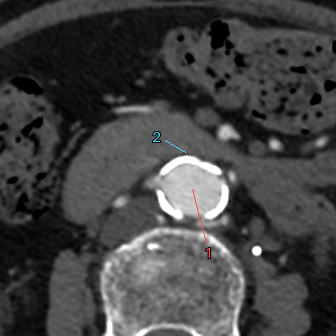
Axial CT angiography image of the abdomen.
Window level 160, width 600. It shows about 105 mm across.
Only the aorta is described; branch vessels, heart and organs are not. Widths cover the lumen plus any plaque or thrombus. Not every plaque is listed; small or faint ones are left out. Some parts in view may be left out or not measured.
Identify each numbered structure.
1. Lumen of the abdominal aorta.
2. Calcified plaque in the abdominal aorta.
No aneurysm, dissection or stenosis here. Atherosclerosis, with calcified plaque.